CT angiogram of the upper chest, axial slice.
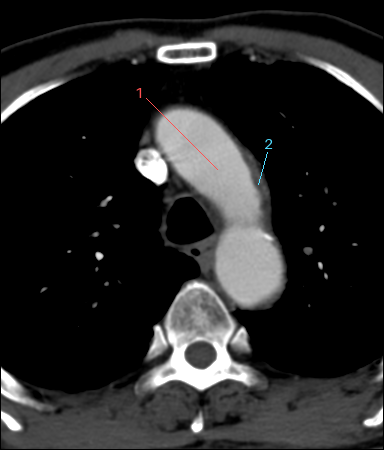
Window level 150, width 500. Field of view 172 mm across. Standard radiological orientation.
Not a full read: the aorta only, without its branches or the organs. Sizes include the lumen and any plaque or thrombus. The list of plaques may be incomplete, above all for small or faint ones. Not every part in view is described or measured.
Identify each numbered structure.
1. Patent lumen of the aortic arch.
2. Non-calcified plaque or thrombus in the aortic arch.
No aneurysm, dissection or stenosis here. Calcified and non-calcified wall material.